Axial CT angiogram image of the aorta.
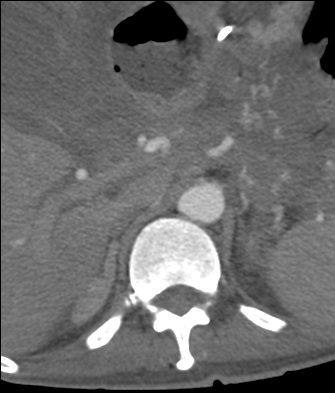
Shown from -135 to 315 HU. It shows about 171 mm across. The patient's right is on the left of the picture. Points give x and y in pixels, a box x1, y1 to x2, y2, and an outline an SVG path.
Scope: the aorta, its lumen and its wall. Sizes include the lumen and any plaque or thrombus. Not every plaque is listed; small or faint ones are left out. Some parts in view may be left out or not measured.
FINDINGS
Aorta outline M195 186L216 187L222 194L223 210L213 220L191 219L178 207L181 196Z: single lumen, without aneurysm or stenosis, about 18 mm wide, cut at a slant.
Impression:
No aneurysm, dissection or stenosis here.